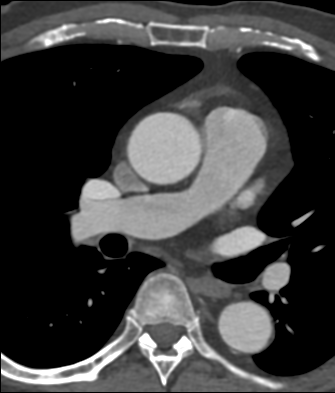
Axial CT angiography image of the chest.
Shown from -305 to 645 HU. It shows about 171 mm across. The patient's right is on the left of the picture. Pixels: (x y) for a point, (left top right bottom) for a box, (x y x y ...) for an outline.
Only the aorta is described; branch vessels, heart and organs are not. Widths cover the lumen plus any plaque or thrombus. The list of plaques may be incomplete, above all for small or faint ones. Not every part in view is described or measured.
Aorta:
Ascending aorta (128 113 201 184): slightly wide (borderline), with no dissection or stenosis, measuring 38 by 36 mm.
Descending thoracic aorta (219 303 270 351): normal, diameter about 26 mm.
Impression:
Borderline calibre of the ascending aorta.